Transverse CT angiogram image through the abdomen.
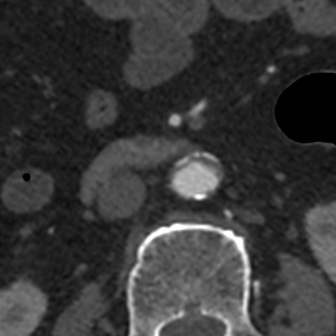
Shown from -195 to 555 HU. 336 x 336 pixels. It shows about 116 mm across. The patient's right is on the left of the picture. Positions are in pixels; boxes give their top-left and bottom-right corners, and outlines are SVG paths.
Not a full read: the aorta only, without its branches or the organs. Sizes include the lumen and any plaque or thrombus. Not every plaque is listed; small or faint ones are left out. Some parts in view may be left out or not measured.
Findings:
Abdominal aorta outline M190 151L211 153L219 167L217 183L201 201L180 193L172 183L173 166Z: single lumen, without aneurysm or stenosis, 18 x 16 mm. Lumen: outline M189 163L207 167L217 183L193 197L180 193L173 186V179Z, about 310 HU. Non-calcified plaque or thrombus: (x=213, y=165), on the left anterior side. Wall calcification: (x=199, y=196), on the posterior side.
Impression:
No aneurysm, dissection or stenosis here. Atherosclerosis, with calcified and non-calcified wall material.